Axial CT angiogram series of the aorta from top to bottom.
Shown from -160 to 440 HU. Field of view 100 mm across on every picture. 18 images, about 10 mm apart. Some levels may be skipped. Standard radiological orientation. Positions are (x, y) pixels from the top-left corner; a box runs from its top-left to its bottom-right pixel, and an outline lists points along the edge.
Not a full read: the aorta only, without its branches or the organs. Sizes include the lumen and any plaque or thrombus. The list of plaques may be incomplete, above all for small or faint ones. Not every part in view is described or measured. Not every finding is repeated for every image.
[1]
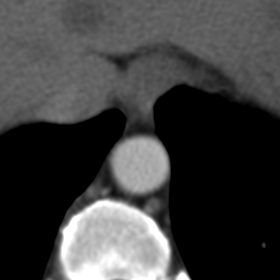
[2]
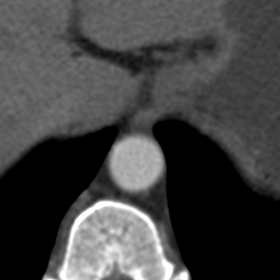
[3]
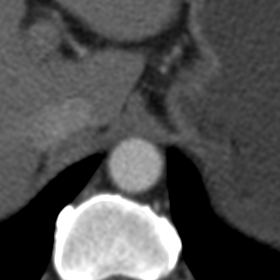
Image 2. Aorta (110, 135)-(162, 191): no aneurysm, dissection or stenosis, diameter about 19 mm.
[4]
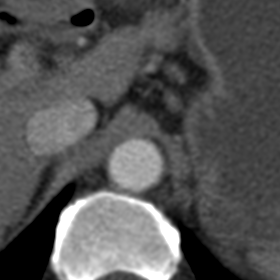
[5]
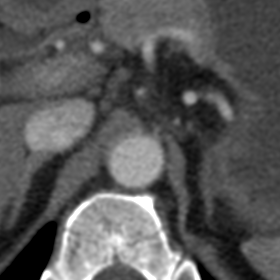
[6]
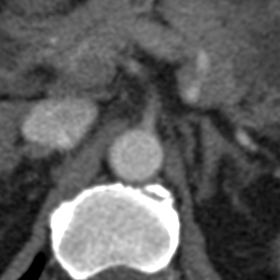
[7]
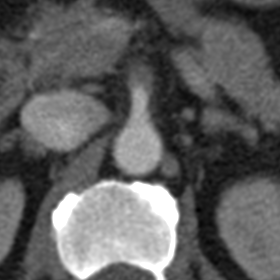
Image 6. Aorta (110, 130)-(163, 179): single lumen, without aneurysm or stenosis, diameter about 19 mm.
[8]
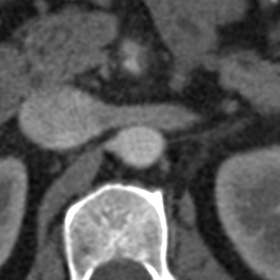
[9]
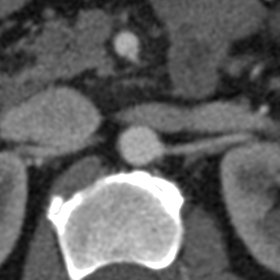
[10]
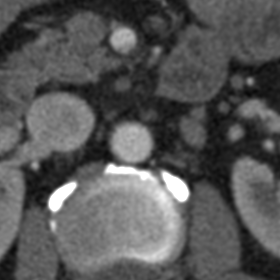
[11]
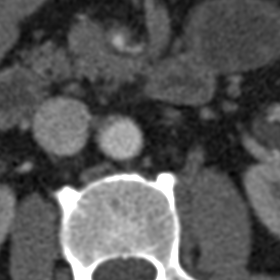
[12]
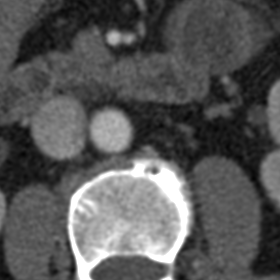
Image 8. Aorta (119, 126)-(162, 164): no aneurysm, dissection or stenosis, 16 x 14 mm.
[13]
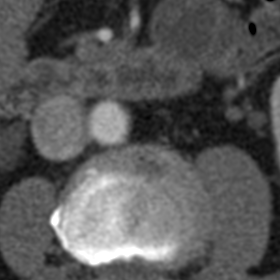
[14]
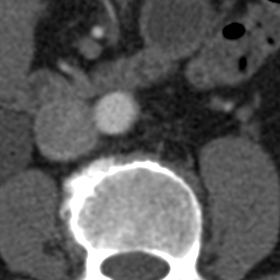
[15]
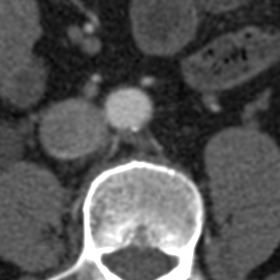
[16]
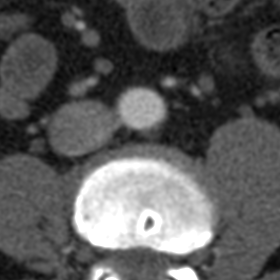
Image 13. Abdominal aorta (89, 102)-(126, 144): no aneurysm, dissection or stenosis, about 15 mm across.
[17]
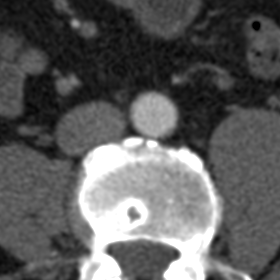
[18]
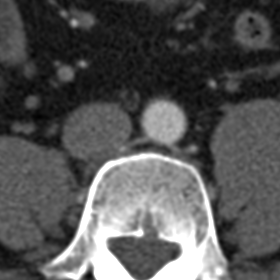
Image 18. Abdominal aorta (144, 102)-(184, 142): not aneurysmal, dissected or narrowed, diameter about 15 mm.
IMPRESSION
No aneurysm, dissection or stenosis on these images.